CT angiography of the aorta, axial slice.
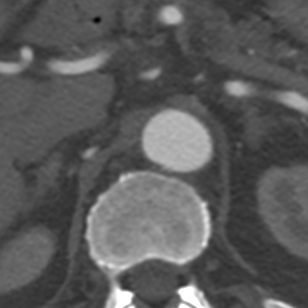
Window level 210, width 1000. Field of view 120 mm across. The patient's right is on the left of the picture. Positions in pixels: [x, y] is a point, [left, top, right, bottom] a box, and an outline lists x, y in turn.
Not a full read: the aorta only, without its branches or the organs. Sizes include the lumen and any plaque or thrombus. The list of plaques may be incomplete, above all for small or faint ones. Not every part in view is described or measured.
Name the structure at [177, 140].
Contrast-filled lumen of the aorta.
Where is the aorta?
[144, 112, 209, 170].
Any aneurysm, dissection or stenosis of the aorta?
No aneurysm, dissection or stenosis.
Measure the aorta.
Diameter about 24 mm.
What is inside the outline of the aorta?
Contrast-filled lumen: about 400 HU.